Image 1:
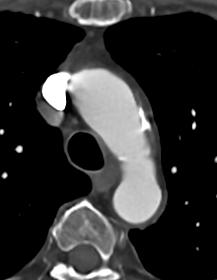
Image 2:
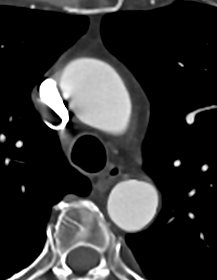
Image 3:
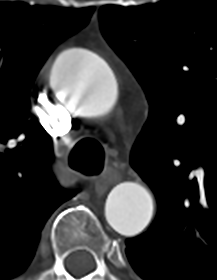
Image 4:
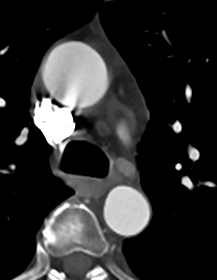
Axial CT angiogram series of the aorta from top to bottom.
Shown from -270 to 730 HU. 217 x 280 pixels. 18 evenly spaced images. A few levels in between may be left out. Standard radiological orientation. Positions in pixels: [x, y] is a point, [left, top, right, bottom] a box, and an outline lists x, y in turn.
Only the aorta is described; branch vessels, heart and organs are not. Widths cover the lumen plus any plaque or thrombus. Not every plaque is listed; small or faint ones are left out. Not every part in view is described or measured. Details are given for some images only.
Image 2. Ascending aorta [59, 59, 130, 132]: not aneurysmal, dissected or narrowed. Descending aorta [108, 180, 157, 229]: not aneurysmal, dissected or narrowed.
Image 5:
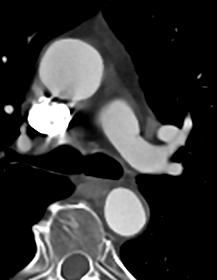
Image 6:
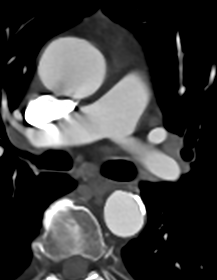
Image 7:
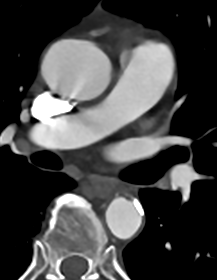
Image 5. Ascending aorta [39, 39, 101, 98]: single lumen, without aneurysm or stenosis. Descending aorta [104, 189, 144, 234]: single lumen, without aneurysm or stenosis.
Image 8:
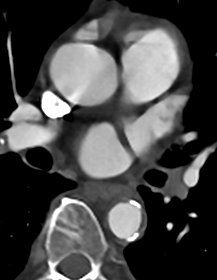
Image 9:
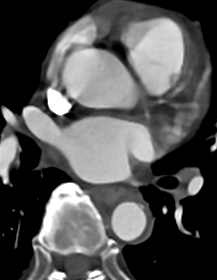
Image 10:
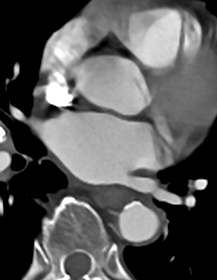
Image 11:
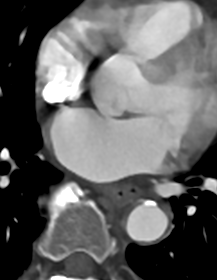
Image 10. Descending aorta [120, 201, 157, 240]: not aneurysmal, dissected or narrowed. Wall calcification: [127, 207], along the anterior wall.
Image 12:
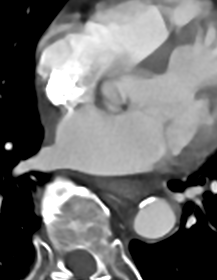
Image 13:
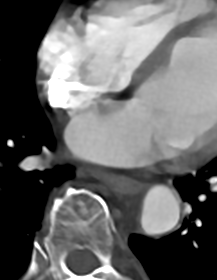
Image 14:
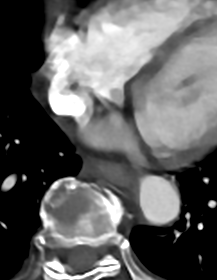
Image 13. Descending aorta [142, 187, 179, 232]: not aneurysmal, dissected or narrowed.
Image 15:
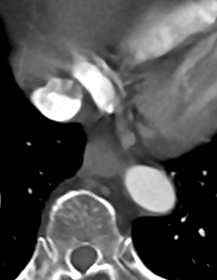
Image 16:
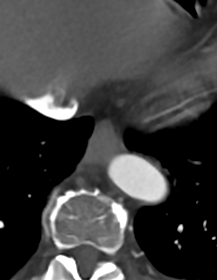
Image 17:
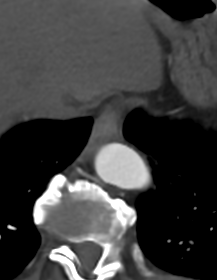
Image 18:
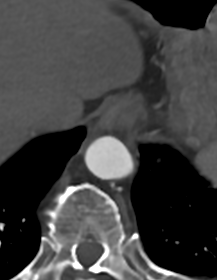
Image 16. Descending aorta [109, 154, 164, 200]: not aneurysmal, dissected or narrowed.
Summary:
No aneurysm, dissection or stenosis on these images. Aortic wall calcification.